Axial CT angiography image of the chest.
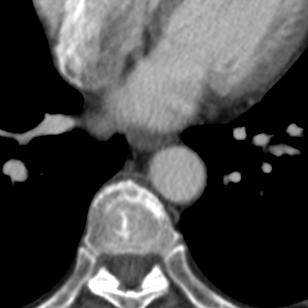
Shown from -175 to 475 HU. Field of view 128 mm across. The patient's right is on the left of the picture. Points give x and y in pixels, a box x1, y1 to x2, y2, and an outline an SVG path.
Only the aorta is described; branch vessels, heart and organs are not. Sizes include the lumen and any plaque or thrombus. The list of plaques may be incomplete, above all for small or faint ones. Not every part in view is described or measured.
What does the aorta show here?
Descending thoracic aorta: outline M169 147H183L188 150L203 168L201 187L188 200L167 198L157 190L151 179L154 157L162 149Z
- finding: unremarkable
- size: 23 x 21 mm